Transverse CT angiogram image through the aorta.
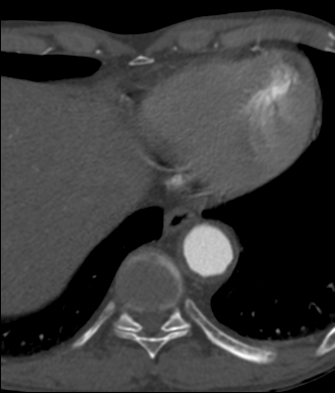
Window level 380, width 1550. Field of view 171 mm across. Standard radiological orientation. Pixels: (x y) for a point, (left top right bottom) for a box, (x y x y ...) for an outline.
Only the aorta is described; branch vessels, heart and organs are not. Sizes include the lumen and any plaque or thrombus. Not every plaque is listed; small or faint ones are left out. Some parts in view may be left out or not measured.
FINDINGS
Aorta (178 220 235 281): mildly dilated, 32 x 29 mm. Lumen: outline (204 223 217 227 227 237 232 249 231 262 224 272 206 277 190 269 183 255 182 246 186 235 196 225). Non-calcified plaque or thrombus: outline (192 223 195 225 182 240 182 255 189 269 203 278 219 276 212 281 201 281 192 277 183 268 179 259 179 238), along the right posterior wall.
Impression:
Mild dilatation of the aorta. Non-calcified plaque or thrombus.